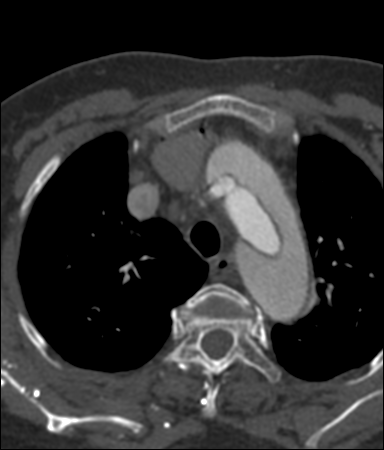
CT angiography of the upper chest, axial slice.
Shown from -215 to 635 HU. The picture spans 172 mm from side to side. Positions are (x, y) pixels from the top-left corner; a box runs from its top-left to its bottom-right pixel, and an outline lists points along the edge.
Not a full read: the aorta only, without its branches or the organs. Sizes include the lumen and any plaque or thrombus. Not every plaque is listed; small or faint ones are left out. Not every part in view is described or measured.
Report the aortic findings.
Aortic arch: (206, 141)-(306, 320)
- finding: dissection
- size: seen along its length, about 30 mm in width
- true lumen: (254, 222), about 410 HU
- false lumen: (280, 293), near 250 HU